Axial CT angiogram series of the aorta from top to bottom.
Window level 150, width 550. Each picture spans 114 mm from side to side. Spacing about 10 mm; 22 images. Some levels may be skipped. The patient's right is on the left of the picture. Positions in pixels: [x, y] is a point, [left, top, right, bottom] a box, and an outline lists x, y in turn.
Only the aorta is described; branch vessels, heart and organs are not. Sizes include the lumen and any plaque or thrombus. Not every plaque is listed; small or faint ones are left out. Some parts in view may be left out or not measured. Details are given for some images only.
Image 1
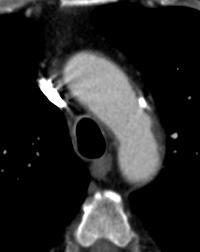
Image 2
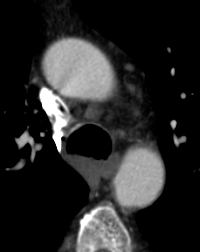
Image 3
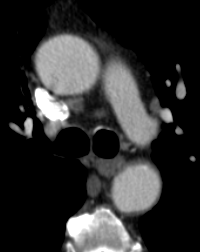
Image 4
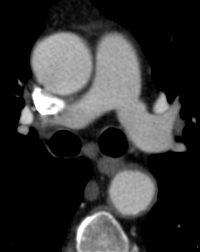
Image 1. Aortic arch outline [81, 53, 103, 58, 113, 64, 126, 77, 134, 95, 142, 97, 147, 103, 144, 112, 149, 117, 149, 130, 156, 144, 157, 164, 155, 170, 143, 180, 131, 180, 125, 176, 118, 156, 121, 142, 112, 137, 111, 130, 71, 92, 64, 81, 64, 67]: single lumen, without aneurysm or stenosis, cut lengthwise, about 28 mm wide. Wall calcification: [142, 103].
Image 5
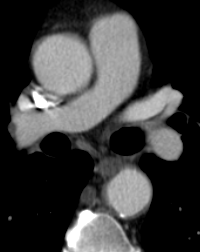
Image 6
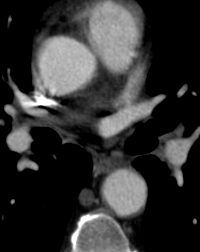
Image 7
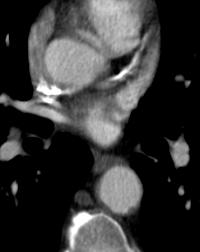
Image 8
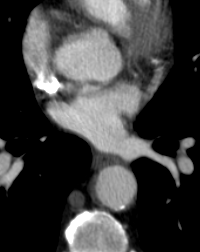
Image 6. Ascending aorta [39, 37, 95, 93]: not aneurysmal, dissected or narrowed, about 32 mm across. Descending thoracic aorta [102, 170, 144, 217]: no aneurysm, dissection or stenosis, about 26 mm across. Non-calcified wall material: [134, 214], on the left posterior side.
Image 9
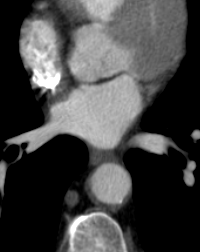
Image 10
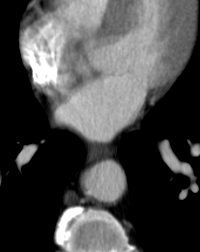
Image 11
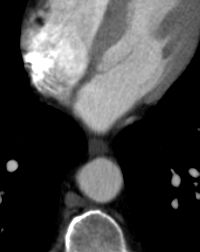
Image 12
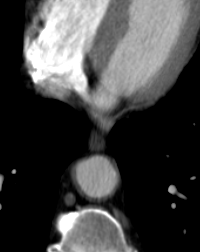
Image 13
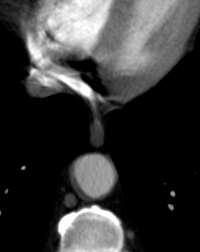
Image 13. Descending thoracic aorta [70, 155, 117, 201]: no aneurysm, dissection or stenosis, measuring 26 by 25 mm. Lumen: [94, 174]. Non-calcified wall material: [76, 185], on the right posterior side.
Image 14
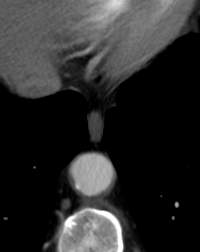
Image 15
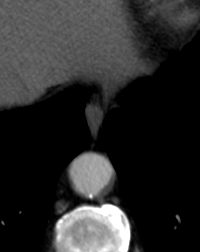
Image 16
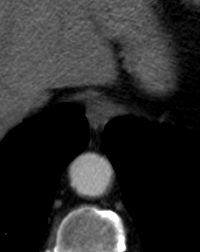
Image 15. Descending thoracic aorta [69, 154, 113, 197]: single lumen, without aneurysm or stenosis, measuring 26 by 25 mm. Lumen: [91, 172]. Non-calcified wall material: [72, 185], on the right side; [104, 190], on the left posterior side. Wall calcification: [90, 195], along the posterior wall.
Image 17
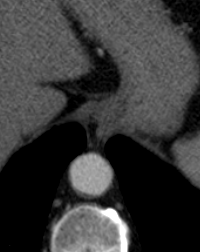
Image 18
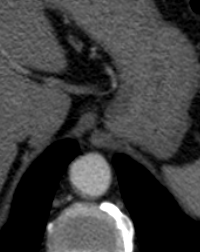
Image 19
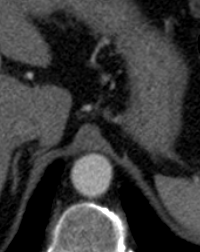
Image 19. Aorta [73, 155, 110, 195]: no aneurysm, dissection or stenosis, measuring 24 by 22 mm.
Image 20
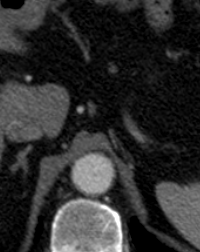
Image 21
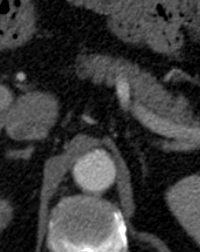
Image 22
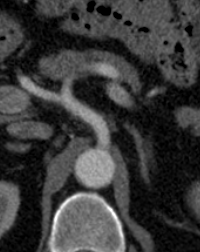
Image 22. Aorta [76, 150, 114, 185]: single lumen, without aneurysm or stenosis, diameter about 21 mm.
Summary:
Borderline calibre of the ascending aorta, seen from images 3 to 4. No dissection or stenosis on these images. Atherosclerosis, with calcified and non-calcified wall material.